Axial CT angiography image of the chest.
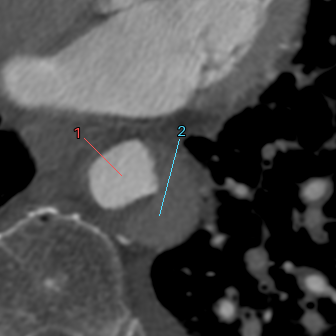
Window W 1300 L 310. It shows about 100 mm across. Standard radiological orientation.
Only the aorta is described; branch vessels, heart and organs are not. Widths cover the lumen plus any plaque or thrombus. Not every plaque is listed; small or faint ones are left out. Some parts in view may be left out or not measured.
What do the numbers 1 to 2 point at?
1. True lumen of the descending thoracic aorta.
2. Non-calcified plaque or thrombus in the descending thoracic aorta.
Dissection of the descending thoracic aorta.